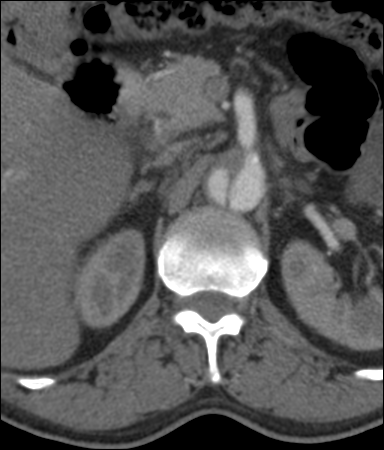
Axial CT angiogram image of the aorta.
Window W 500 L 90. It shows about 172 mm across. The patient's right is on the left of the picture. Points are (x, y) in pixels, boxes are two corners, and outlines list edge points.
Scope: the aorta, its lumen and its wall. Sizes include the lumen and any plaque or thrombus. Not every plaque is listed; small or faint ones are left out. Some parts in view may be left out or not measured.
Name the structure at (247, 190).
True lumen of the aorta.
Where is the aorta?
(207, 153)-(261, 212).
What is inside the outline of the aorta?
True lumen: outline (249, 153) (252, 153) (252, 160) (260, 167) (261, 196) (248, 209) (234, 209) (231, 207) (231, 186) (236, 183) (237, 176) (245, 168), on the left side, about 190 HU. False lumen: outline (229, 158) (243, 159) (244, 163) (234, 184) (230, 186) (230, 210) (225, 210) (212, 200) (213, 195) (209, 194) (207, 189) (207, 180) (211, 177) (212, 169) (219, 162), along the right wall, near 170 HU.
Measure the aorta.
Measuring 28 by 24 mm.
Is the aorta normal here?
Dissection, with two lumens.